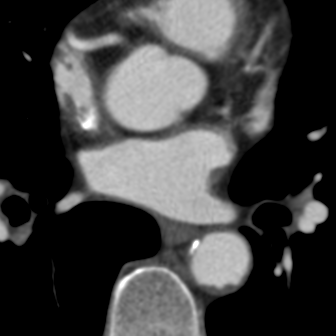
Transverse CT angiogram image through the chest.
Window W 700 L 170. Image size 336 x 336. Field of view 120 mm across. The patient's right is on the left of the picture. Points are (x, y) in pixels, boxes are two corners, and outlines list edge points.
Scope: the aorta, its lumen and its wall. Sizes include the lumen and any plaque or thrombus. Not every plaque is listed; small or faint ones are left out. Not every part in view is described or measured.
Findings:
Proximal ascending aorta (105, 45)-(205, 130): not aneurysmal, dissected or narrowed, about 28 mm wide, cut at a slant.
Descending thoracic aorta (187, 232)-(248, 291): not aneurysmal, dissected or narrowed, measuring 23 by 22 mm. Patent lumen: near 330 HU. Non-calcified wall material: (227, 287), on the posterior side, about 50 HU. Wall calcification: (195, 244), along the right anterior wall.
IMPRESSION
No aneurysm, dissection or stenosis here. Atherosclerosis, with calcified and non-calcified wall material.